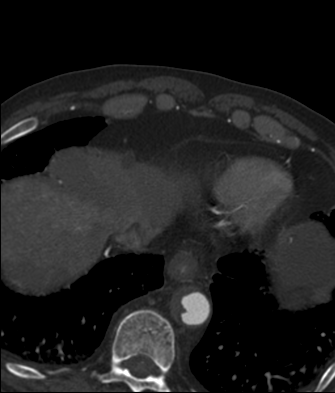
Transverse CT angiogram image through the chest.
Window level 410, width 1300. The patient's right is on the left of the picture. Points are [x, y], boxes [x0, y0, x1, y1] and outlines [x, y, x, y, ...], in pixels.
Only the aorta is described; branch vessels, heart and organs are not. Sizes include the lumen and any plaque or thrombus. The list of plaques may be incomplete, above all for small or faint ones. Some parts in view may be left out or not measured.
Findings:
Descending thoracic aorta [172, 290, 209, 324]: non-enhancing thickening of the wall. Lumen: outline [195, 292, 200, 293, 206, 299, 209, 304, 209, 312, 200, 323, 188, 324, 182, 320, 182, 313, 187, 311, 182, 304, 182, 299], along the left wall, 70% of the cross-section. Wall thickening: [177, 307], on the right side.
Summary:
Non-enhancing wall thickening of the descending thoracic aorta.